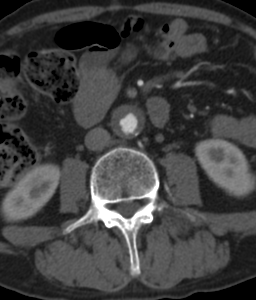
Axial CT angiography image of the abdomen.
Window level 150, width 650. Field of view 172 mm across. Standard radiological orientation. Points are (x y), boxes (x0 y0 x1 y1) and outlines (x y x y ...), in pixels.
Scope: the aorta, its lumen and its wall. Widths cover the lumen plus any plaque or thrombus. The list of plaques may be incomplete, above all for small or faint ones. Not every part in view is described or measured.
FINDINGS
Abdominal aorta (112 105 144 137): narrowed lumen (stenosis), measuring 23 by 22 mm. Lumen: outline (129 113 131 113 137 121 132 132 126 133 122 130 120 121), 30% of the cross-section. Non-calcified wall material: (121 113), around most of the circumference, about 40 HU.
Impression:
Stenosis of the abdominal aorta.